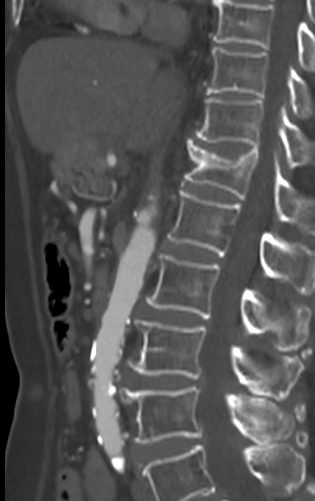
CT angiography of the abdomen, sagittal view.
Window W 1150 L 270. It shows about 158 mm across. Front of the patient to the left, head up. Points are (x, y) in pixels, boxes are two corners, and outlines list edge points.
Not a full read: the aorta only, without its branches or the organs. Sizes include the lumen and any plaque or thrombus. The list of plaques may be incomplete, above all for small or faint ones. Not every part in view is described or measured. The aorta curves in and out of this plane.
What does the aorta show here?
Abdominal aorta outline (149, 196) (155, 196) (155, 209) (161, 214) (140, 296) (130, 311) (130, 324) (125, 325) (124, 353) (113, 381) (123, 447) (121, 454) (108, 454) (96, 438) (89, 359) (115, 284) (113, 275) (130, 242) (133, 213): no aneurysm, dissection or stenosis, up to about 15 mm wide on this picture. Non-calcified plaque or thrombus: (134, 225); (146, 204); (154, 225). Wall calcification: (93, 353); (94, 368); (94, 412); (100, 439); (112, 389); (128, 321).